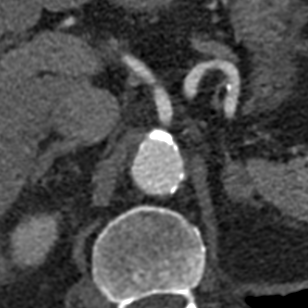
Transverse CT angiogram image through the aorta.
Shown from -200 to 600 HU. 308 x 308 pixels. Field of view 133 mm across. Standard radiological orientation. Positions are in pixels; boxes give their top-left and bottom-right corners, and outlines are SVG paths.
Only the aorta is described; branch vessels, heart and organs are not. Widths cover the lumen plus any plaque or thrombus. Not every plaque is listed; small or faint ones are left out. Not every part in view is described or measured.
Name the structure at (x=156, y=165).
Patent lumen of the aorta.
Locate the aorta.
x1=132 y1=129 x2=184 y2=193.
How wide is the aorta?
About 22 mm wide, cut at a slant.
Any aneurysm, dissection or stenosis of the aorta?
Single lumen, without aneurysm or stenosis.
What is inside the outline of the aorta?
Patent lumen: outline M151 141H154L155 146L162 143V148L172 155L177 152L182 161L175 183L162 193H152L143 188L132 173L135 157Z, about 330 HU. Calcified plaque: (x=157, y=185), along the posterior wall; (x=166, y=137), along the anterior wall; (x=173, y=189), along the left posterior wall.